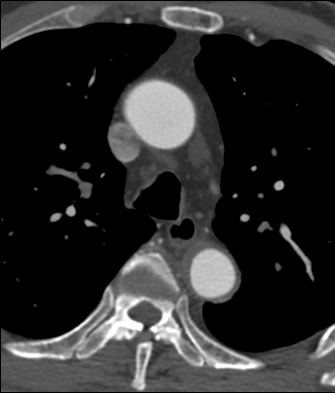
Transverse CT angiography image through the chest.
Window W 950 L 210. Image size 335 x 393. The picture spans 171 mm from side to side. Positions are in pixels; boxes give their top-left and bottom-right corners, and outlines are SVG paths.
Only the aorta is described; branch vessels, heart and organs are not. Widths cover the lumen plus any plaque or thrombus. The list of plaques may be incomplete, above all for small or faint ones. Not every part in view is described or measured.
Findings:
Ascending aorta outline M152 80L164 81L179 88L186 94L193 106V129L188 137L177 146L156 147L141 139L128 122L124 112L128 95L138 85Z: borderline calibre; not dissected or narrowed, measuring 38 by 33 mm.
Descending aorta outline M200 245L218 250L231 262L233 267L232 287L222 295L212 298L200 295L187 278L185 272L187 256Z: not aneurysmal, dissected or narrowed, 28 x 24 mm. Contrast-filled lumen: near 450 HU. Non-calcified plaque or thrombus: outline M200 245H206L207 248L192 259L189 273L186 274L187 256Z, along the right anterior wall, about 70 HU.
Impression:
Borderline calibre of the ascending aorta. Non-calcified plaque or thrombus.